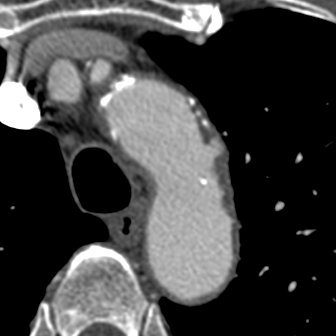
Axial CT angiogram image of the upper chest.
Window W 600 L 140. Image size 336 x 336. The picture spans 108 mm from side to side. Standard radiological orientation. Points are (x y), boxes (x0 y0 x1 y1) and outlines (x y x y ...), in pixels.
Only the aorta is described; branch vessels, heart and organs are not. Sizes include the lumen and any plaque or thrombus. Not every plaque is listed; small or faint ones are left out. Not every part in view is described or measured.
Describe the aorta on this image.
Aortic arch: outline (97 64 106 64 118 76 137 74 191 97 208 120 219 144 212 170 221 207 229 216 231 241 231 265 217 288 183 299 155 275 149 261 149 216 157 181 145 165 103 134 101 90 92 79)
- finding: no aneurysm, dissection or stenosis
- size: seen along its length, about 26 mm in width
- non-calcified plaque or thrombus: (103 117), about 70 HU
- wall calcification: (113 133); (119 85); (191 101); (203 181)